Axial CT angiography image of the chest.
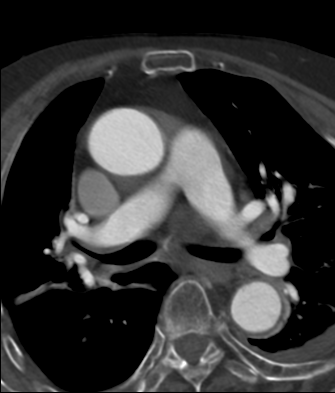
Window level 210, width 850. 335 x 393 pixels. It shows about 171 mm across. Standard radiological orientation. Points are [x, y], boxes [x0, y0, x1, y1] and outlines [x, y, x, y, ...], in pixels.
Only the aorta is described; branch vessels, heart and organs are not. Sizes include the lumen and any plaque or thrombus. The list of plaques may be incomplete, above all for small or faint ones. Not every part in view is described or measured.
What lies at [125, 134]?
Patent lumen of the ascending aorta.
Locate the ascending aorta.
[89, 109, 163, 175].
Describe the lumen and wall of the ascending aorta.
Patent lumen: about 450 HU.
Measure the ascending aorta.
Diameter about 36 mm.
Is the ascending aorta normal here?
Borderline in width, below aneurysm size; no dissection or stenosis.
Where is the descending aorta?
[232, 282, 279, 330].
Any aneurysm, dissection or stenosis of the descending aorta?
No aneurysm, dissection or stenosis.
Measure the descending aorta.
Measuring 26 by 24 mm.
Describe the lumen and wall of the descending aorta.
Patent lumen: near 400 HU.